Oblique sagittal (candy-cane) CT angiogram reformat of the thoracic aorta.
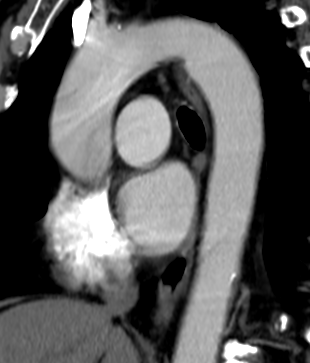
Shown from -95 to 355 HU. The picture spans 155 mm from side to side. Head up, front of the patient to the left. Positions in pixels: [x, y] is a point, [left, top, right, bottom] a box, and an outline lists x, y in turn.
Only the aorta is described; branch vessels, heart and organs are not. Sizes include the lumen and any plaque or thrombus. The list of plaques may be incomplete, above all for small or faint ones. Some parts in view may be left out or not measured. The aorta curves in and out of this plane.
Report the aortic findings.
Aorta from the ascending part to the descending thoracic part: [50, 22, 265, 362]
- finding: single lumen, without aneurysm or stenosis
- size: up to about 29 mm wide on this picture
- non-calcified plaque or thrombus: outline [183, 314, 187, 316, 179, 339, 178, 350, 175, 352, 172, 340, 178, 331, 178, 323]; outline [203, 222, 207, 223, 201, 249, 204, 261, 200, 265, 200, 275, 192, 295, 192, 303, 188, 311, 181, 311, 181, 307, 185, 306, 184, 300, 190, 291, 190, 283, 197, 265, 196, 252]; outline [213, 142, 216, 143, 215, 165, 209, 181, 209, 195, 206, 196, 204, 190, 205, 183, 209, 180, 207, 172, 212, 160, 210, 154]